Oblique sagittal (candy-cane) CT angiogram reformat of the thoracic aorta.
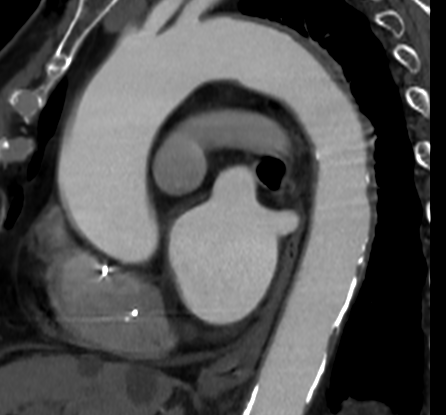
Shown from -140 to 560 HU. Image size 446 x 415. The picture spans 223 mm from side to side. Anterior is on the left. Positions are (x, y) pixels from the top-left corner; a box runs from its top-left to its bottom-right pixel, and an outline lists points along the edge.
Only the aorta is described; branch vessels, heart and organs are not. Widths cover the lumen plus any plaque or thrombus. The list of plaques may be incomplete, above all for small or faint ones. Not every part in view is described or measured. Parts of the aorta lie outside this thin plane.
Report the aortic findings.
Aorta from the ascending part to the diaphragm outline (223, 17) (286, 29) (316, 52) (314, 60) (355, 114) (371, 173) (364, 189) (364, 261) (300, 414) (243, 414) (287, 314) (315, 223) (319, 154) (288, 101) (231, 76) (193, 86) (165, 114) (147, 147) (148, 216) (72, 216) (59, 181) (62, 149) (84, 93) (124, 37): mildly dilated in the ascending part and in the arch, up to about 42 mm wide on this picture. Non-calcified plaque or thrombus: (282, 31); (310, 51). Wall calcification: (246, 413); (321, 369); (344, 308); (360, 260).